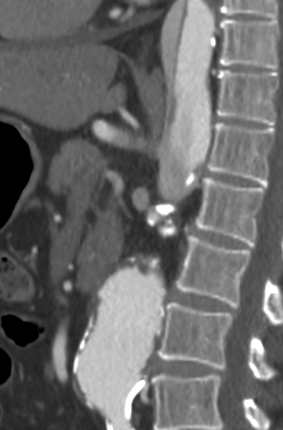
Sagittal CT angiography reformat of the abdominal aorta.
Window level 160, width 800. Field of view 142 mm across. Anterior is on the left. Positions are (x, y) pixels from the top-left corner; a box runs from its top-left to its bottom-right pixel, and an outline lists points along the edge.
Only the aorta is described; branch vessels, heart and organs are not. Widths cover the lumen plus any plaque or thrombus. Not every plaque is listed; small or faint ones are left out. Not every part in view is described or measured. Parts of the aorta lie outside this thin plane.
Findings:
Aorta from the descending thoracic part to the abdominal part outline (179, 0) (204, 0) (213, 13) (215, 44) (205, 81) (211, 99) (211, 136) (204, 162) (195, 170) (197, 180) (184, 194) (166, 197) (160, 185) (162, 146) (169, 131) (165, 115) (170, 109) (163, 106) (170, 99) (167, 96) (170, 78) (165, 70) (162, 38) (167, 16): dissection, with two lumens, greatest width here about 26 mm. True lumen: outline (188, 0) (204, 1) (212, 13) (215, 27) (215, 32) (208, 38) (211, 56) (205, 79) (211, 111) (211, 136) (204, 161) (192, 169) (184, 169) (177, 162) (181, 157) (177, 151) (188, 150) (189, 143) (173, 147) (175, 130) (171, 128) (177, 106) (173, 83). False lumen: (168, 178); (172, 27); (186, 186). Non-calcified plaque or thrombus: (170, 117). Calcified plaque: (190, 179); (213, 42).
Abdominal aorta outline (133, 256) (158, 258) (157, 272) (165, 290) (161, 329) (154, 357) (149, 358) (153, 362) (149, 363) (148, 384) (136, 393) (131, 407) (85, 407) (74, 394) (67, 371) (86, 329) (91, 298) (104, 285) (100, 281): aneurysmal, up to about 37 mm wide on this picture. Non-calcified plaque or thrombus: (82, 398); outline (95, 294) (99, 298) (96, 313) (91, 311) (90, 305) (91, 298); outline (138, 258) (143, 258) (148, 264) (148, 269) (152, 271) (150, 274) (143, 274) (136, 265) (116, 268) (118, 263) (125, 263) (128, 260) (134, 264). Calcified plaque: (82, 345); (139, 386).
Conclusion:
Dissection of the descending aorta and abdominal aorta. Aneurysm of the abdominal aorta. Calcified and non-calcified wall material.